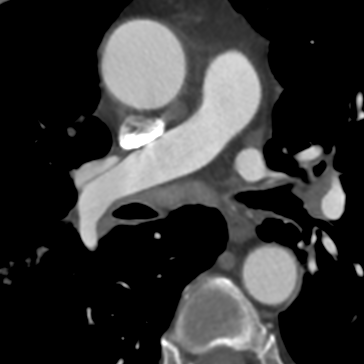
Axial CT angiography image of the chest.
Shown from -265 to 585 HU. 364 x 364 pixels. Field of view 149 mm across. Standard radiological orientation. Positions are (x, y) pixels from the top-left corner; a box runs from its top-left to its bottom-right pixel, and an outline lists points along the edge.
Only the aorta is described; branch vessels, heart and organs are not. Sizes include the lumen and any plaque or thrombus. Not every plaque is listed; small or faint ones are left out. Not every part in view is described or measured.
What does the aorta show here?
Proximal ascending aorta outline (138, 19) (165, 26) (176, 37) (184, 55) (181, 87) (166, 103) (155, 108) (136, 108) (122, 102) (110, 92) (103, 78) (103, 54) (111, 34) (123, 24): borderline in width, below aneurysm size; no dissection or stenosis, about 35 mm across.
Descending aorta outline (261, 247) (285, 250) (293, 258) (296, 267) (294, 287) (286, 299) (276, 304) (256, 299) (244, 283) (244, 263): not aneurysmal, dissected or narrowed, about 23 mm across.